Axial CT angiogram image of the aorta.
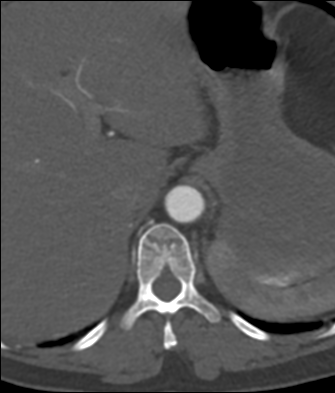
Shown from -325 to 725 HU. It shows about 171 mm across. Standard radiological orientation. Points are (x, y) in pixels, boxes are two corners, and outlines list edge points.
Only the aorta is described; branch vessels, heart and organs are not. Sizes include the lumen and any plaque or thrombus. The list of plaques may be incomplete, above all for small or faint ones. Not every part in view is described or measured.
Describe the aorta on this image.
Aorta outline (178, 186) (191, 187) (201, 195) (203, 202) (201, 212) (186, 222) (174, 219) (166, 208) (166, 196): unremarkable, 20 x 19 mm.